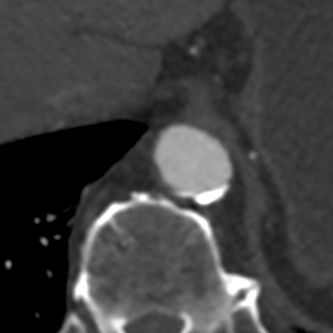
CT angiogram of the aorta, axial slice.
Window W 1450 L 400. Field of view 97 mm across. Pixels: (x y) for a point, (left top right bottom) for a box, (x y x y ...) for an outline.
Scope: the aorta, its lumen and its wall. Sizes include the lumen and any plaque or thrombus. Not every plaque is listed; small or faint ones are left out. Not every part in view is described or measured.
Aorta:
Aorta (155 127 230 202): not aneurysmal, dissected or narrowed, about 19 mm wide, cut at a slant. Wall calcification: (206 198), along the posterior wall.
Impression:
No aneurysm, dissection or stenosis here. Atherosclerosis, with aortic wall calcification.